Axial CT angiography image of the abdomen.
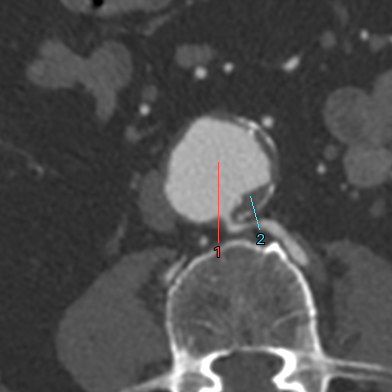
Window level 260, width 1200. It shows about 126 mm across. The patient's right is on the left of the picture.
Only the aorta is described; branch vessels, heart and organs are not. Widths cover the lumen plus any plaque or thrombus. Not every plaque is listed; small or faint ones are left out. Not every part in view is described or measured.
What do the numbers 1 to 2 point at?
1. Contrast-filled lumen of the abdominal aorta.
2. Non-calcified plaque or thrombus in the abdominal aorta.
Aneurysm of the abdominal aorta. Non-calcified plaque or thrombus.